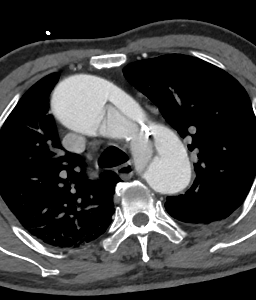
Axial CT angiography image of the upper chest.
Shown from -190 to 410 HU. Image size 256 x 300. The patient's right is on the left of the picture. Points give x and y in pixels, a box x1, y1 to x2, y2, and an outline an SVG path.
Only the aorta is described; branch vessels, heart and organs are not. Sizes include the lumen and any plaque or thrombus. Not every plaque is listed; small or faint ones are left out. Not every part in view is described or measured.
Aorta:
Aortic arch outline M76 74L92 75L111 82L139 105L148 120L173 132L186 149L192 168L190 180L180 192L160 193L150 187L136 171L130 145L124 139L81 135L60 122L51 111L52 94L60 81Z: dissection. True lumen: outline M108 104L117 105L126 115L136 118L138 120L137 126L152 143V152L139 173L132 161L133 156L129 140L96 135V129L105 114Z. False lumen: (x=78, y=102), about 290 HU. Calcified plaque: (x=128, y=138); (x=144, y=127).
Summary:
Dissection of the aortic arch. Aortic wall calcification.